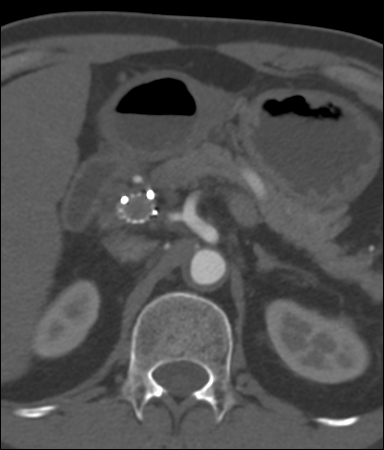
Axial CT angiogram image of the abdomen.
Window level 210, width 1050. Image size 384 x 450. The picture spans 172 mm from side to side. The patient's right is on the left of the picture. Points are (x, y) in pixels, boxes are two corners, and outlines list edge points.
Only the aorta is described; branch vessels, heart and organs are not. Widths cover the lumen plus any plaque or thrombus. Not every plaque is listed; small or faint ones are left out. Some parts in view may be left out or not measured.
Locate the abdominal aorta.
(191, 249)-(225, 284).
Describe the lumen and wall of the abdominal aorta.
Contrast-filled lumen: near 410 HU.
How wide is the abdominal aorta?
Measuring 17 by 16 mm.
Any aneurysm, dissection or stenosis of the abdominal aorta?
Single lumen, without aneurysm or stenosis.